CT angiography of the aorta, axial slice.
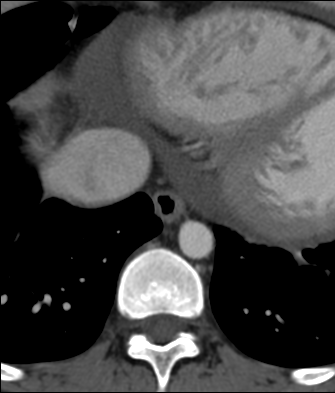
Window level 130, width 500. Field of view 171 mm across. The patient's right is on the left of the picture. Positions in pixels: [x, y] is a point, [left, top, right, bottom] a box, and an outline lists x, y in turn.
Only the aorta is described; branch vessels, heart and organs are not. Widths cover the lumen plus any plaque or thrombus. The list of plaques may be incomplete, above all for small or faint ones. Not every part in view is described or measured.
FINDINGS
Aorta [179, 223, 211, 257]: normal, measuring 19 by 16 mm. Lumen: about 200 HU.
Conclusion:
Normal aorta here.